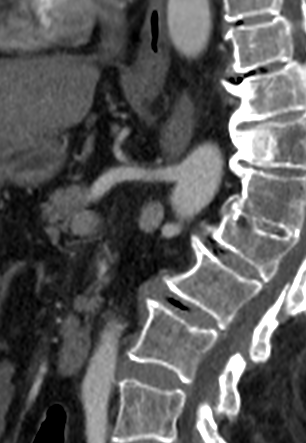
CT angiography of the abdomen, sagittal view.
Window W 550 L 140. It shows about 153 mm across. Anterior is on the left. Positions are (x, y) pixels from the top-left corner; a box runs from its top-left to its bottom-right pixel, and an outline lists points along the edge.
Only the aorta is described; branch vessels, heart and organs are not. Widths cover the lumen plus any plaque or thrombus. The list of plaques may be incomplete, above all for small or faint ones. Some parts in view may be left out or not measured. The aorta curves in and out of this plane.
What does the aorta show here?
Descending aorta (168, 0)-(208, 52): single lumen, without aneurysm or stenosis, greatest width here about 20 mm.
Abdominal aorta (172, 145)-(220, 214): not aneurysmal, dissected or narrowed, up to about 20 mm wide on this picture.
Abdominal aorta (83, 331)-(117, 409): single lumen, without aneurysm or stenosis, up to about 12 mm wide on this picture.